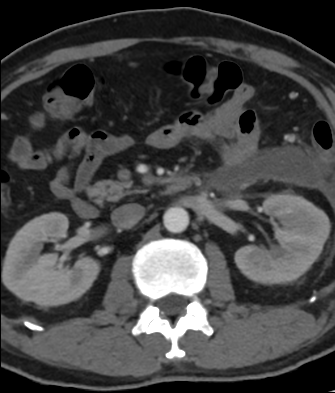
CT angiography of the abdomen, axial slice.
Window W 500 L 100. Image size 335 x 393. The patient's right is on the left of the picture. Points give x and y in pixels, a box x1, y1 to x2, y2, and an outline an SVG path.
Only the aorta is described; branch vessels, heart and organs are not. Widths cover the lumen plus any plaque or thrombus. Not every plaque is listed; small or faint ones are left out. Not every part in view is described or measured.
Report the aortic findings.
[{"segment": "abdominal aorta", "location": "x1=164 y1=208 x2=186 y2=231", "finding": "single lumen, without aneurysm or stenosis", "patent lumen": "about 210 HU"}]